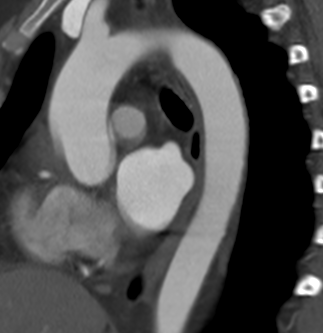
CT angiogram, oblique sagittal view along the aortic arch.
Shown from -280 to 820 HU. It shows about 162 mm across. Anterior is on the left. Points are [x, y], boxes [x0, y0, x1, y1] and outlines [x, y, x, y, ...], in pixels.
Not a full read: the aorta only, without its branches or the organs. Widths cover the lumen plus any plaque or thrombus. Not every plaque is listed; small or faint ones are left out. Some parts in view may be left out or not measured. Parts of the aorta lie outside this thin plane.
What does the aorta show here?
Aorta from the ascending part to the descending thoracic part outline [96, 0, 111, 35, 164, 28, 209, 42, 240, 93, 246, 137, 238, 192, 181, 332, 156, 332, 155, 313, 204, 189, 203, 115, 189, 82, 159, 47, 126, 70, 106, 107, 111, 169, 95, 184, 75, 176, 51, 131, 58, 74]: normal, up to about 28 mm wide on this picture.